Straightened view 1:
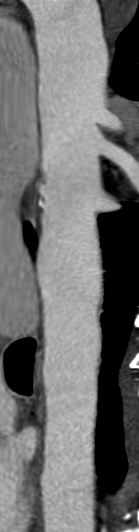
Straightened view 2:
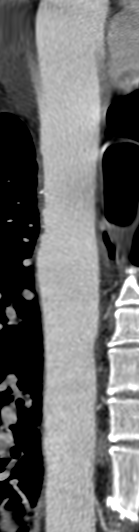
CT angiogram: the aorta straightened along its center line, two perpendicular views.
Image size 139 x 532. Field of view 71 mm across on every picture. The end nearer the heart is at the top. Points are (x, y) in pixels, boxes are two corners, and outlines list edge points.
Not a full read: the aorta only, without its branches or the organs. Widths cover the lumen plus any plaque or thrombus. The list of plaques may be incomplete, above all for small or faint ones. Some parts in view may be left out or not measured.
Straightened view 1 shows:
Aorta from the ascending part to the descending thoracic part (23, 0)-(114, 531): slightly wide in the ascending part (borderline), with no dissection or stenosis, greatest width here about 35 mm.
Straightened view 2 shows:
Aorta from the ascending part to the descending thoracic part (36, 0)-(107, 531): no aneurysm, dissection or stenosis, up to about 34 mm wide on this picture.
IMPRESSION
Borderline calibre of the ascending aorta.